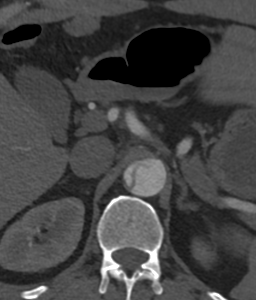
Axial CT angiography image of the aorta.
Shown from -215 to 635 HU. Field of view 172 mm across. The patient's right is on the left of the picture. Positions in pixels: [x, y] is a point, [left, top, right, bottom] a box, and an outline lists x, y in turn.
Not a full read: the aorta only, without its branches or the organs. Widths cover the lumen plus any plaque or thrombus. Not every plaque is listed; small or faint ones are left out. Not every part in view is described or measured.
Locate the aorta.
[124, 159, 165, 195].
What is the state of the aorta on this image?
Dissection.
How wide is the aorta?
About 27 mm across.
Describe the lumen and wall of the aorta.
True lumen: outline [144, 160, 145, 163, 137, 165, 137, 167, 132, 170, 129, 186, 124, 178, 124, 172, 131, 164], on the right side, near 250 HU. False lumen: [150, 180], about 260 HU.